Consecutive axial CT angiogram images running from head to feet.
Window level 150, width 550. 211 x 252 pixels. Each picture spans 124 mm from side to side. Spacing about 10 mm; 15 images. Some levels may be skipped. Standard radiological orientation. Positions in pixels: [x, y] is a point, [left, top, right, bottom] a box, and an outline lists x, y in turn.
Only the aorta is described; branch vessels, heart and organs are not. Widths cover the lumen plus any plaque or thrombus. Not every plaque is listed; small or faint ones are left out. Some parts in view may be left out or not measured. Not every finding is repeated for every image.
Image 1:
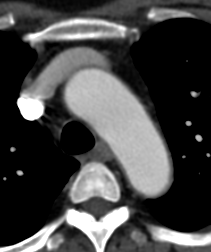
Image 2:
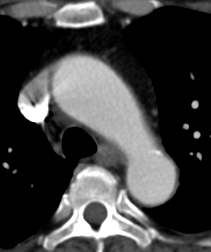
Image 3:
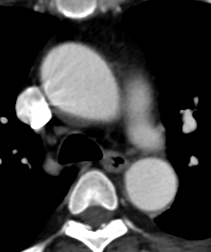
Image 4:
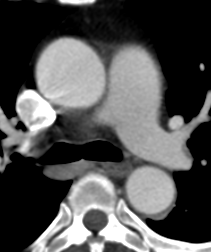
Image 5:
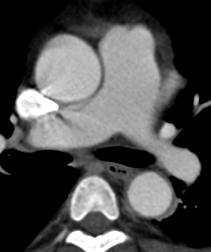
Image 4. Ascending aorta [37, 38, 105, 106]: wider than usual, diameter about 41 mm. Descending thoracic aorta [127, 166, 173, 213]: not aneurysmal, dissected or narrowed, about 28 mm across.
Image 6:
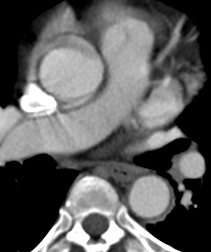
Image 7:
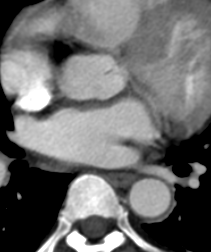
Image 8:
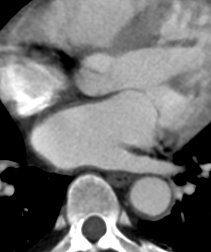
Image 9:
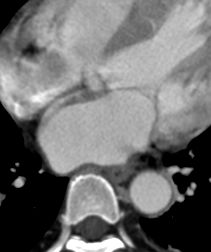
Image 9. Descending thoracic aorta [130, 172, 170, 212]: not aneurysmal, dissected or narrowed, diameter about 24 mm.
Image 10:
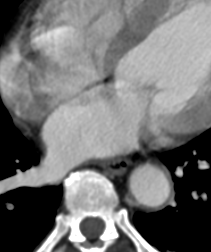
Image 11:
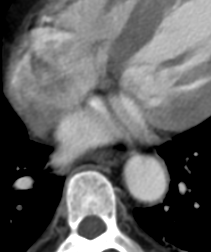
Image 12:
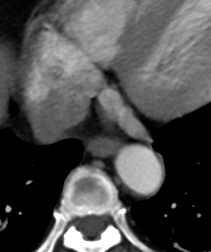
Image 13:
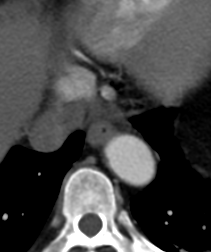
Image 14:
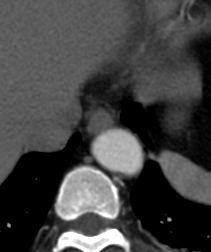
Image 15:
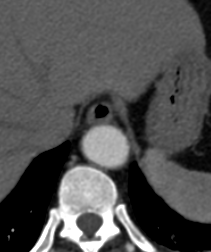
Image 10. Descending thoracic aorta [130, 165, 169, 206]: no aneurysm, dissection or stenosis, measuring 26 by 22 mm.
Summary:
Mild dilatation of the ascending aorta, aortic arch and descending thoracic aorta, seen from images 2 to 4. No dissection or stenosis on these images.